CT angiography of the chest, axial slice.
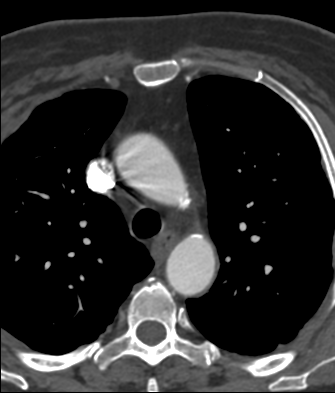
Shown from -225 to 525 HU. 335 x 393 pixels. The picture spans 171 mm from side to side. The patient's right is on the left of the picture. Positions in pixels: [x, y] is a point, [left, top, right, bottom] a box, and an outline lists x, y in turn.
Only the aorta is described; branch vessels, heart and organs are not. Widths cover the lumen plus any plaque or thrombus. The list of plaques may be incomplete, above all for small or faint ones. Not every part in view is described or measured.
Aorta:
Ascending aorta [117, 135, 190, 207]: no aneurysm, dissection or stenosis, cut lengthwise, about 25 mm wide. Contrast-filled lumen: near 300 HU. Calcified plaque: [186, 201].
Descending aorta [168, 233, 214, 294]: no aneurysm, dissection or stenosis, short axis about 23 mm (oblique cut). Calcified plaque: [199, 236], along the anterior wall.
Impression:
No aneurysm, dissection or stenosis here. Atherosclerosis, with aortic wall calcification.